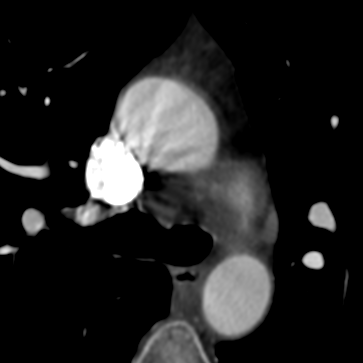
Axial CT angiogram image of the chest.
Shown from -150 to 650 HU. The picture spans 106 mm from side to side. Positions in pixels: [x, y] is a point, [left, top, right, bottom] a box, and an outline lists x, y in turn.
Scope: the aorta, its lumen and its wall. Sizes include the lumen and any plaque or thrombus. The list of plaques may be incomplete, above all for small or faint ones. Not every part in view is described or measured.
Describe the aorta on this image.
Ascending aorta [123, 82, 217, 171]: not aneurysmal, dissected or narrowed, measuring 30 by 25 mm.
Descending aorta [204, 255, 269, 334]: no aneurysm, dissection or stenosis, short axis about 19 mm (oblique cut).